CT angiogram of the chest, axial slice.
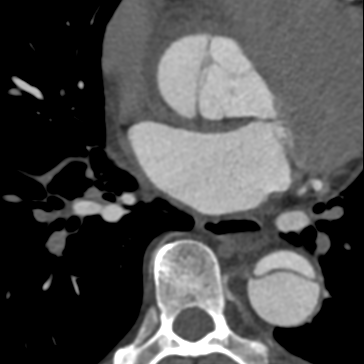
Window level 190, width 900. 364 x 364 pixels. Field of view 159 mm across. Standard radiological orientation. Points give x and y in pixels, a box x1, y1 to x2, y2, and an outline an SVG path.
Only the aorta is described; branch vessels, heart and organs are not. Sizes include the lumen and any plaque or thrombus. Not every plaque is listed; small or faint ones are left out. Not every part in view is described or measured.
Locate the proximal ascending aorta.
x1=159 y1=34 x2=273 y2=118.
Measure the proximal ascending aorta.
About 35 mm wide, cut at a slant.
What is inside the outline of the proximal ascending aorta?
True lumen: outline M211 38L231 39L250 62L251 68L273 96V113L270 116L223 115L220 118H207L202 115L197 99L199 93L196 92V74L214 61L210 55H205Z, along the left wall, about 390 HU. False lumen: outline M188 36L204 38V55L199 61L198 73L195 74L193 110L182 113L173 107L160 91L159 64L174 42Z, along the right wall, about 390 HU.
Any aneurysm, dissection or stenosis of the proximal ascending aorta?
Dissection.
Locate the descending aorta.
x1=249 y1=250 x2=319 y2=324.
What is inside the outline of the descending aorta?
True lumen: outline M280 250L305 258L314 275H303L294 269L286 268H272L259 275L254 272L260 260Z, on the anterior side. False lumen: outline M277 272H289L306 279L308 277L319 286L317 301L297 323H271L252 306L249 281Z, along the posterior wall, near 360 HU.
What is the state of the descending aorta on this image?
Dissection, with two lumens.
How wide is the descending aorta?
About 32 mm across.
The ascending aorta is involved: Stanford type A.